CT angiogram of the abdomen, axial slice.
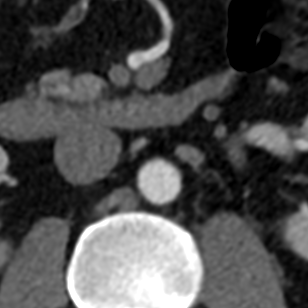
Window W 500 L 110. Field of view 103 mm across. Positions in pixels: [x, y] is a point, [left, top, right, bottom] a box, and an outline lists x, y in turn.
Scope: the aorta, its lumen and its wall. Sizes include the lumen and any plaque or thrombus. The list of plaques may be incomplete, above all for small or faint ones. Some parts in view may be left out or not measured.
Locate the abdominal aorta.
Outline [149, 163, 164, 163, 175, 172, 177, 190, 170, 199, 153, 201, 140, 188, 140, 172].
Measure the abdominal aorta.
14 x 12 mm.
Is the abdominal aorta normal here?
Normal.
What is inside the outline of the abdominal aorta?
Contrast-filled lumen: about 230 HU.